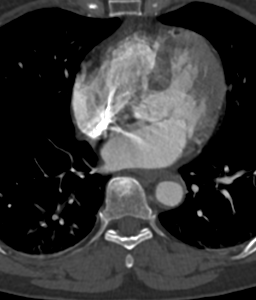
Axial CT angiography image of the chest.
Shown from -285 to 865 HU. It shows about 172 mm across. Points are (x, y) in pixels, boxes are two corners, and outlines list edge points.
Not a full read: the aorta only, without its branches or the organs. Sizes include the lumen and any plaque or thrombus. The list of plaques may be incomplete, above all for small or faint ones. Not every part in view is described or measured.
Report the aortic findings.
Descending aorta outline (165, 181) (177, 183) (181, 187) (181, 198) (174, 205) (164, 204) (156, 197) (157, 186): normal, about 18 mm across. Contrast-filled lumen: near 400 HU.